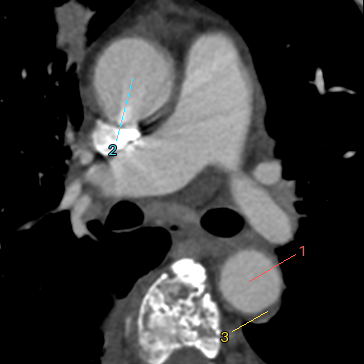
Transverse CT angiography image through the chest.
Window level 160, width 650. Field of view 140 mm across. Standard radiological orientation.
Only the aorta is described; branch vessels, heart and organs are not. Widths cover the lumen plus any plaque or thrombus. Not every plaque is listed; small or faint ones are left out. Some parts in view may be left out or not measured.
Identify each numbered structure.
1. Contrast-filled lumen of the descending thoracic aorta.
2. Contrast-filled lumen of the ascending aorta.
3. Non-calcified plaque or thrombus in the descending thoracic aorta.
No aneurysm, dissection or stenosis here. Atherosclerosis, with non-calcified plaque or thrombus.